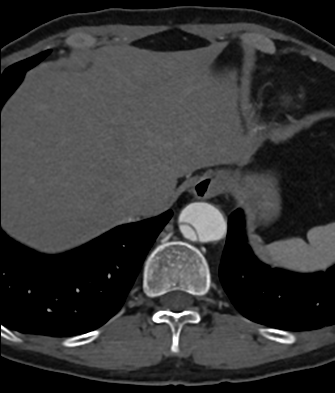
Axial CT angiography image of the aorta.
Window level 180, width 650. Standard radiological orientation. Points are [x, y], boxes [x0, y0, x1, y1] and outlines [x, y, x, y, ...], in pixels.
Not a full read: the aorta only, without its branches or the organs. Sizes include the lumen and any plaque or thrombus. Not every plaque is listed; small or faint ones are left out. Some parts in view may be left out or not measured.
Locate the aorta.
[178, 202, 226, 245].
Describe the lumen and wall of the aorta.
True lumen: outline [186, 222, 193, 229, 197, 241, 192, 241, 183, 236, 178, 224, 184, 224], on the right posterior side, about 310 HU. False lumen: [207, 222], near 300 HU.
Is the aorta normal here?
Dissected, with a true and a false lumen.